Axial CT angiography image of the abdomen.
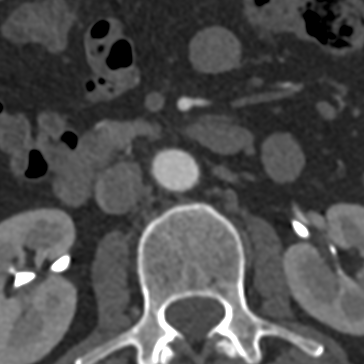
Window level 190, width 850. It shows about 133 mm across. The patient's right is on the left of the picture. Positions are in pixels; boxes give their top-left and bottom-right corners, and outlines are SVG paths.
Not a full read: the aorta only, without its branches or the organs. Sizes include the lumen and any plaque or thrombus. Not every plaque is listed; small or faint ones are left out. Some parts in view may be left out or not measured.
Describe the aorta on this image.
Abdominal aorta outline M168 150L184 152L193 159L197 179L189 187L170 189L153 174L155 158Z: normal, measuring 17 by 14 mm.